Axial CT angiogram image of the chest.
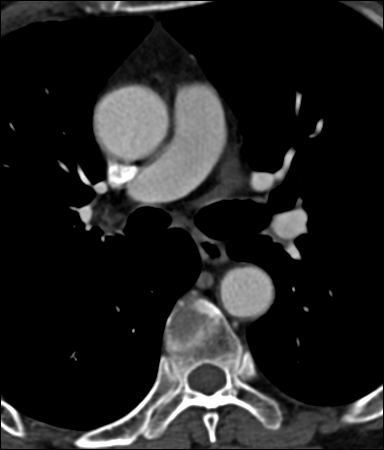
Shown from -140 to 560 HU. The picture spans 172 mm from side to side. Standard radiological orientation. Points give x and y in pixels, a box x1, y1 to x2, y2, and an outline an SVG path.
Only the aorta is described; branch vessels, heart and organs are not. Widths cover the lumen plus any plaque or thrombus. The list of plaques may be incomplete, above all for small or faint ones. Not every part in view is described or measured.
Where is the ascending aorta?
x1=95 y1=86 x2=168 y2=159.
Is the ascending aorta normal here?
No aneurysm, dissection or stenosis.
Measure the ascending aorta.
Measuring 34 by 33 mm.
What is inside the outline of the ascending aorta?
Lumen: about 300 HU.
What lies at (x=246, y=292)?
Lumen of the descending aorta.
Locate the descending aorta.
x1=221 y1=267 x2=272 y2=317.
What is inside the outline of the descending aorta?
Lumen: about 290 HU.
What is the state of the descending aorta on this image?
Not aneurysmal, dissected or narrowed.
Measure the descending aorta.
About 23 mm across.